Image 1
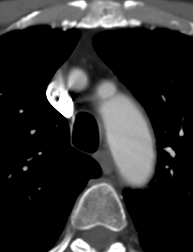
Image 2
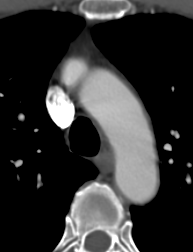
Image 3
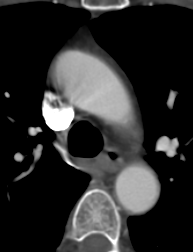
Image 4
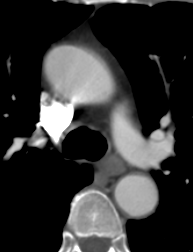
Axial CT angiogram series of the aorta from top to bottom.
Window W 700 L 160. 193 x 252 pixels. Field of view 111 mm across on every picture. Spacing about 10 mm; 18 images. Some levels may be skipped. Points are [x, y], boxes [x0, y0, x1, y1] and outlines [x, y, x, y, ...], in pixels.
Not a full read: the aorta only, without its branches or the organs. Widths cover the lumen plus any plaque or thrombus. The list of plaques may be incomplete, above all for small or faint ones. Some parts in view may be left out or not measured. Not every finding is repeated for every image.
Image 2. Aortic arch outline [95, 70, 109, 72, 130, 92, 141, 107, 150, 131, 156, 182, 153, 193, 143, 201, 131, 200, 118, 187, 114, 148, 100, 123, 80, 101, 81, 86]: no aneurysm, dissection or stenosis, cut lengthwise, about 25 mm wide.
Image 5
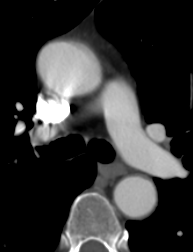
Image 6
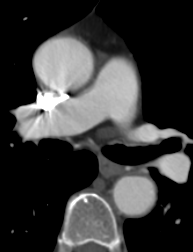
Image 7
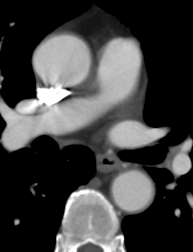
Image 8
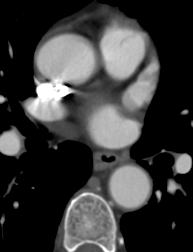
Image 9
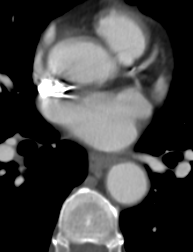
Image 8. Proximal ascending aorta [37, 35, 94, 86]: no dissection or stenosis seen; the true width is hard to judge on this cut, about 30 mm wide, cut at a slant. Descending aorta [110, 166, 149, 207]: not aneurysmal, dissected or narrowed, diameter about 24 mm.
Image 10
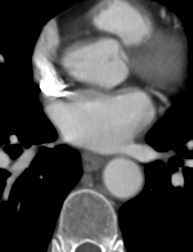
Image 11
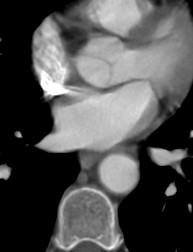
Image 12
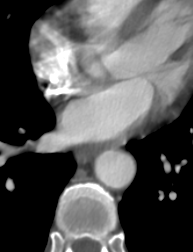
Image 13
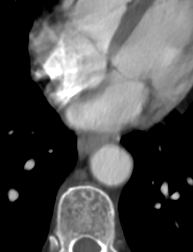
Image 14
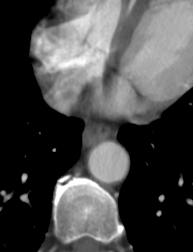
Image 13. Descending aorta [91, 144, 130, 185]: not aneurysmal, dissected or narrowed, about 23 mm across.
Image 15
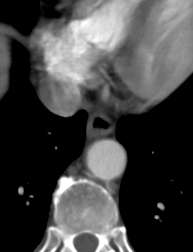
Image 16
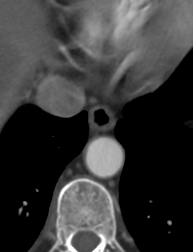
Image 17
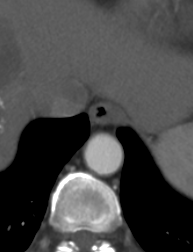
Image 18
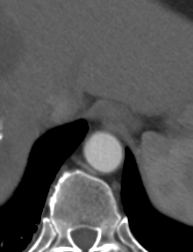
Image 16. Descending aorta [83, 136, 124, 178]: single lumen, without aneurysm or stenosis, measuring 26 by 24 mm. Patent lumen: [104, 156]. Non-calcified plaque or thrombus: [88, 168], on the right side.
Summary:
No dissection or stenosis on these images. Atherosclerosis, with non-calcified plaque or thrombus.